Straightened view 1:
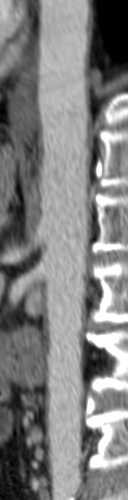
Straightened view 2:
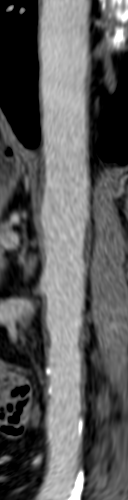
CT angiography: the aorta straightened along its center line, two perpendicular views.
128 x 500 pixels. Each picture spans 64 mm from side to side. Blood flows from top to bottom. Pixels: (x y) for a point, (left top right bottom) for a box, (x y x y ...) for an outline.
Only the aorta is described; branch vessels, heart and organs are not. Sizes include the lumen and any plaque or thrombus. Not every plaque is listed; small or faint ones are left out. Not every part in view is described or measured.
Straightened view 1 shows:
Aorta from the descending thoracic part to the abdominal part outline (40 0 89 0 84 144 91 158 78 336 79 407 89 410 80 413 74 499 53 499 50 456 51 335 40 267 47 247 36 230 45 156 38 101): single lumen, without aneurysm or stenosis, up to about 26 mm wide on this picture. Non-calcified plaque or thrombus: (87 90). Wall calcification: (71 499).
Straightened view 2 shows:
Aorta from the descending thoracic part to the abdominal part outline (38 0 90 0 84 124 90 178 76 343 79 499 53 499 43 487 51 459 51 339 41 289 47 258): no aneurysm, dissection or stenosis, greatest width here about 24 mm. Non-calcified plaque or thrombus: (43 175); (87 81). Wall calcification: (79 481).
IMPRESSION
No aneurysm, dissection or stenosis here. Atherosclerosis, with calcified and non-calcified wall material.